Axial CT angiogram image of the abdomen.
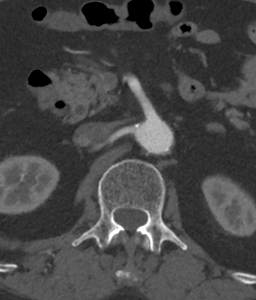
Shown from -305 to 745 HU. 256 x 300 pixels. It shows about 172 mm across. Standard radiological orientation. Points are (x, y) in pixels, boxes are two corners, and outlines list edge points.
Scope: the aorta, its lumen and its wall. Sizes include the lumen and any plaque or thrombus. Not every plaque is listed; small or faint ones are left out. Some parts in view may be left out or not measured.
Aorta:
Abdominal aorta outline (147, 109) (154, 109) (172, 133) (171, 144) (166, 152) (149, 152) (130, 130) (132, 124) (141, 124) (146, 120) (145, 111): not aneurysmal, dissected or narrowed, short axis about 23 mm (oblique cut). Calcified plaque: (137, 125), along the right anterior wall.
IMPRESSION
No aneurysm, dissection or stenosis here. Calcified plaque.